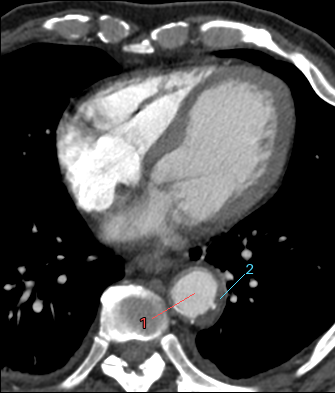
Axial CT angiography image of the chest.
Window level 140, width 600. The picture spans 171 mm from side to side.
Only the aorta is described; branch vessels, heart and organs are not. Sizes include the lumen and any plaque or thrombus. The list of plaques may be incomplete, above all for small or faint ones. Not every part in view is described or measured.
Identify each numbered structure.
1. Lumen of the descending aorta.
2. Wall thickening in the descending aorta.
Non-enhancing wall thickening of the descending aorta.